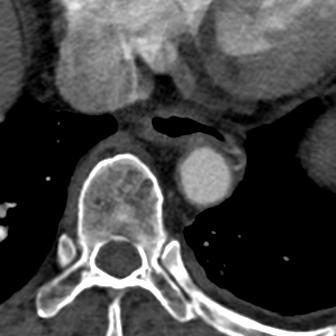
Axial CT angiography image of the chest.
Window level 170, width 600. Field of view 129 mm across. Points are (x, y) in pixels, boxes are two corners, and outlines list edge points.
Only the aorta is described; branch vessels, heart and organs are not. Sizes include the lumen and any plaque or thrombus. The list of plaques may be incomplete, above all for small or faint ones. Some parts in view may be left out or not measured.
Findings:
Descending aorta (178, 149)-(227, 202): not aneurysmal, dissected or narrowed, diameter about 20 mm. Patent lumen: about 270 HU.
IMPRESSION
No aneurysm, dissection or stenosis here.